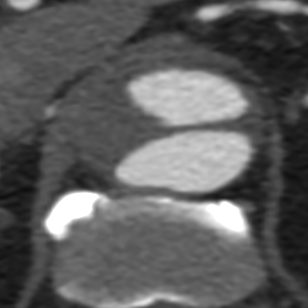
Transverse CT angiography image through the aorta.
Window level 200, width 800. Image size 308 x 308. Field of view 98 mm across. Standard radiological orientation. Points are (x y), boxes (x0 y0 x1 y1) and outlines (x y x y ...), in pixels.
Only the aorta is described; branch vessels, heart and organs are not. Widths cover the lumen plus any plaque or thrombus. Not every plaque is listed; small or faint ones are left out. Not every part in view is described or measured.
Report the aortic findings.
Aorta (72 56 253 190): dissection, 59 x 43 mm. True lumen: (195 161), on the left posterior side. False lumen: outline (170 69 202 71 221 77 238 88 247 105 232 118 193 125 166 125 160 116 139 106 127 86 142 75), on the left anterior side, near 400 HU. Non-calcified wall material: outline (126 56 200 56 228 69 245 91 202 70 170 68 132 80 126 90 133 101 182 131 130 152 116 166 119 183 113 184 81 156 72 134 72 110 85 82 105 64), along the right wall; outline (247 106 253 109 251 139 236 131 197 129 198 124 206 121 238 117), on the left side.